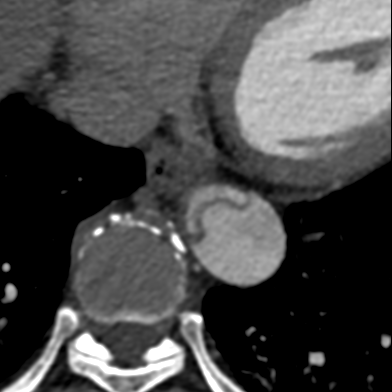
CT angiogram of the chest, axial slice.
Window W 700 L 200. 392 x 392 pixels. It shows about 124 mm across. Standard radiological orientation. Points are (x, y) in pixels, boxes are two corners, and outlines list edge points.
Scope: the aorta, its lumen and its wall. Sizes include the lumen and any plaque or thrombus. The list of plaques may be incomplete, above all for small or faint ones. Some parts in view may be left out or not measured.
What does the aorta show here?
Descending aorta (187, 187)-(283, 283): dissected, with a true and a false lumen, 35 x 28 mm. True lumen: outline (203, 187) (230, 187) (240, 191) (241, 196) (234, 201) (215, 197) (200, 203) (195, 211) (195, 231) (191, 232) (187, 230) (189, 201), on the right anterior side; outline (217, 202) (224, 202) (227, 208) (204, 228) (201, 214), on the right anterior side. False lumen: outline (251, 194) (273, 209) (281, 225) (283, 254) (279, 264) (264, 279) (256, 283) (234, 283) (211, 273) (196, 256) (194, 245) (206, 237) (206, 229) (229, 207) (243, 210) (248, 202) (238, 205) (236, 200), on the left posterior side, near 260 HU.